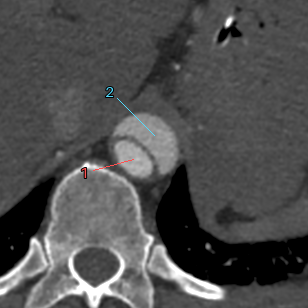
Transverse CT angiogram image through the aorta.
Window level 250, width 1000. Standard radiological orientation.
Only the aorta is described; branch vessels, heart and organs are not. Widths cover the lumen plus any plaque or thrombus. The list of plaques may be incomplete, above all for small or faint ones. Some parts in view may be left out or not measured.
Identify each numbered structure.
1. True lumen of the aorta.
2. False lumen of the aorta.
Dissection of the aorta.